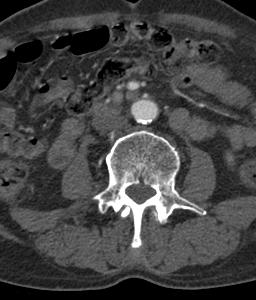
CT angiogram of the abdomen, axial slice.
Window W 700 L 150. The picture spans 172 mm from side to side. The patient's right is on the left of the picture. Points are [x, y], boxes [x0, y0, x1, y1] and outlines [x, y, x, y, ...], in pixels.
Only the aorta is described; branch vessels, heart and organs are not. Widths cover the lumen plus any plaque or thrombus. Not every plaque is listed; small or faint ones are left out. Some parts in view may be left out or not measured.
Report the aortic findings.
Abdominal aorta outline [141, 97, 150, 99, 156, 107, 155, 116, 148, 123, 137, 122, 130, 112, 132, 103]: not aneurysmal, dissected or narrowed, 18 x 18 mm. Lumen: outline [145, 100, 152, 102, 156, 107, 155, 116, 152, 119, 137, 118, 132, 113, 133, 104], near 300 HU. Calcified plaque: [144, 122], along the posterior wall.